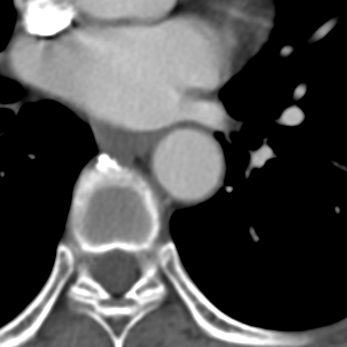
Axial CT angiography image of the chest.
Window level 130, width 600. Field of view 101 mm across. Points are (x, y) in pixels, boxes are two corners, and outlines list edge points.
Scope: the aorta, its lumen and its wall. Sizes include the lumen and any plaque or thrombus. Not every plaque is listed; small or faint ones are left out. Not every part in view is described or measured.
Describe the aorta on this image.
Descending aorta (154, 129)-(220, 197): no aneurysm, dissection or stenosis, diameter about 20 mm. Contrast-filled lumen: near 240 HU.